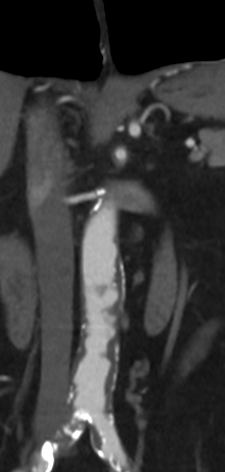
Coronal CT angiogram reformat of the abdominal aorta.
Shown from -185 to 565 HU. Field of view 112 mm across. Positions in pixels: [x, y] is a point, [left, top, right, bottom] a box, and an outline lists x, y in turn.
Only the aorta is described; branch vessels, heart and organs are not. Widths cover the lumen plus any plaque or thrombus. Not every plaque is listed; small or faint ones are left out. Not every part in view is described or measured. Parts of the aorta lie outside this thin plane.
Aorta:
Abdominal aorta [68, 201, 125, 417]: not aneurysmal, dissected or narrowed, up to about 21 mm wide on this picture. Contrast-filled lumen: outline [105, 203, 114, 209, 115, 257, 111, 284, 117, 296, 113, 304, 105, 308, 114, 318, 111, 324, 114, 332, 102, 353, 110, 364, 103, 384, 103, 414, 95, 415, 77, 410, 73, 401, 77, 395, 76, 371, 87, 351, 85, 339, 89, 324, 83, 241, 87, 226], near 340 HU. Non-calcified plaque or thrombus: outline [112, 336, 115, 337, 115, 367, 110, 386, 109, 407, 111, 412, 105, 415, 103, 412, 106, 401, 104, 384, 111, 364, 103, 353]; outline [117, 298, 121, 301, 118, 308, 121, 314, 119, 319, 121, 326, 115, 329, 112, 326, 115, 318, 108, 314, 106, 309, 112, 306]; [117, 279]. Wall calcification: [87, 414]; [96, 207].
IMPRESSION
No aneurysm, dissection or stenosis here. Atherosclerosis, with calcified and non-calcified wall material.